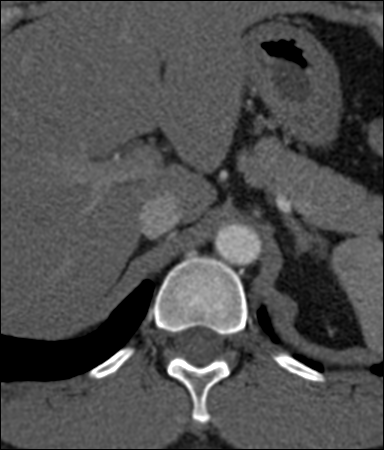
CT angiography of the aorta, axial slice.
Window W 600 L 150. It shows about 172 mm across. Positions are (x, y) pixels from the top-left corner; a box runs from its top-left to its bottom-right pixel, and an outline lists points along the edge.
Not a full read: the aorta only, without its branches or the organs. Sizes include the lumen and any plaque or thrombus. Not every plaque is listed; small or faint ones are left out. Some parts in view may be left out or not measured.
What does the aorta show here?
Aorta: (216, 225)-(260, 263)
- finding: unremarkable
- size: 20 x 17 mm